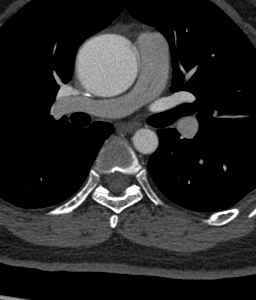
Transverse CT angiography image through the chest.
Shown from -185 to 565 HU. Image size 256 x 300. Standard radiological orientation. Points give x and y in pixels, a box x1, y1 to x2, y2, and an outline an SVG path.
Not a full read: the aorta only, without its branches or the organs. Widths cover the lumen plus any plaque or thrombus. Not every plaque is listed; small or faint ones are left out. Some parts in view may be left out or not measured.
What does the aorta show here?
Proximal ascending aorta: outline M103 34H115L124 37L135 47L139 56V66L137 67L136 76L132 83L125 90L111 96H100L93 93L90 94L85 90L79 89L76 82V62L79 50L87 41Z
- finding: aneurysm
- patent lumen: near 310 HU
Descending aorta: outline M143 129L150 130L155 135L157 140L156 147L152 151L146 153L139 151L135 147L132 139L138 130Z
- finding: no aneurysm, dissection or stenosis